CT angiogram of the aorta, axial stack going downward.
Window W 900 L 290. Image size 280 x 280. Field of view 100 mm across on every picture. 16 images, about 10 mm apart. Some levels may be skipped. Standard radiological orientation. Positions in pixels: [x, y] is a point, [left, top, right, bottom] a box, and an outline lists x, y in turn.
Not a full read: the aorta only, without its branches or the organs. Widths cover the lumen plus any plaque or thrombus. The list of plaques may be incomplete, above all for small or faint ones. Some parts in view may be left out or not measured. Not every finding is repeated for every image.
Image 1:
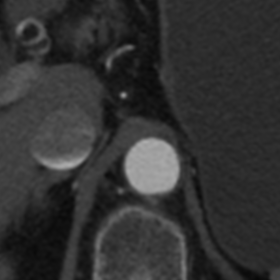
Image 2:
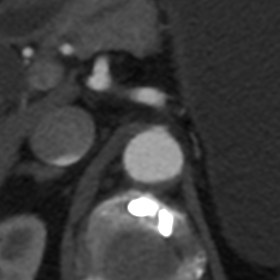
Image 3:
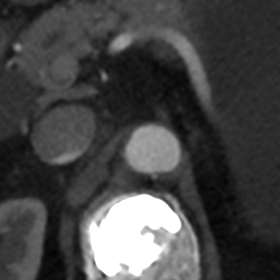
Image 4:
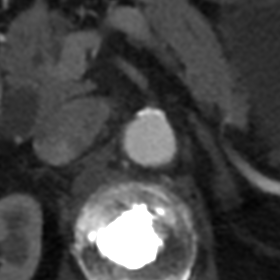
Image 2. Aorta outline [151, 126, 162, 126, 181, 154, 179, 170, 173, 176, 139, 179, 126, 166, 128, 147]: no aneurysm, dissection or stenosis, diameter about 19 mm.
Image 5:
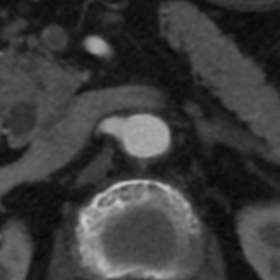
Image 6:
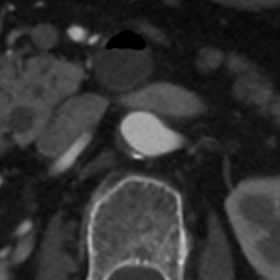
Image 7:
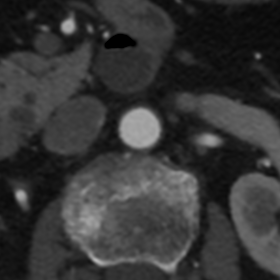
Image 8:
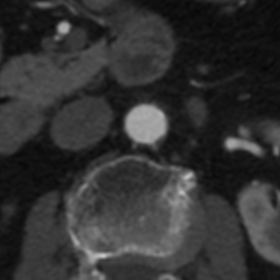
Image 8. Abdominal aorta outline [138, 107, 153, 107, 162, 117, 162, 132, 151, 142, 134, 138, 128, 130, 128, 117]: single lumen, without aneurysm or stenosis, 13 x 12 mm.
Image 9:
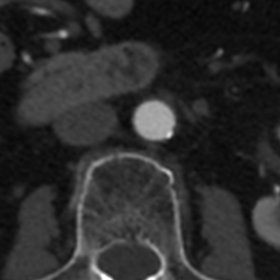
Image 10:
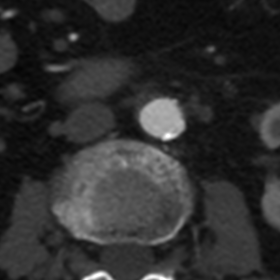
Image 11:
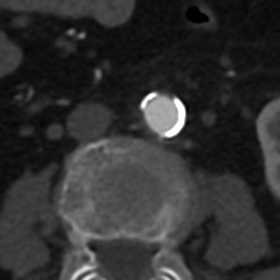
Image 10. Abdominal aorta outline [156, 100, 174, 100, 177, 111, 185, 119, 185, 126, 172, 138, 152, 134, 141, 121, 143, 109]: single lumen, without aneurysm or stenosis, 16 x 14 mm. Wall calcification: [168, 135], along the left posterior wall.
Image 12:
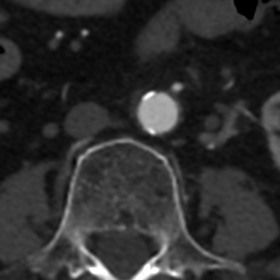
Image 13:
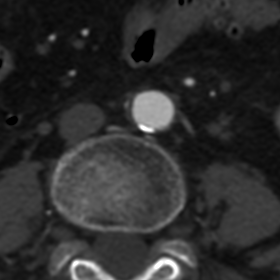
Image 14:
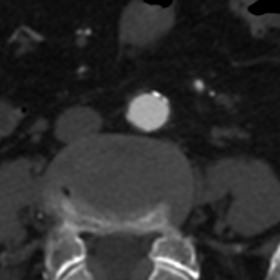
Image 12. Abdominal aorta outline [147, 90, 171, 92, 177, 98, 179, 121, 175, 125, 161, 132, 148, 132, 135, 121, 135, 98]: not aneurysmal, dissected or narrowed, about 16 mm across. Patent lumen: [158, 112]. Non-calcified wall material: [138, 101], on the right anterior side. Wall calcification: [149, 95], on the right anterior side; [152, 131], on the posterior side.
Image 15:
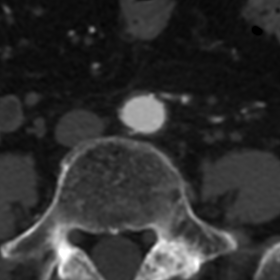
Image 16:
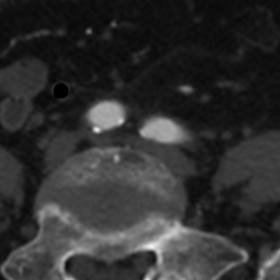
Image 15. Abdominal aorta outline [145, 94, 153, 94, 162, 103, 162, 121, 150, 131, 138, 131, 124, 119, 124, 108]: no aneurysm, dissection or stenosis, about 14 mm across.
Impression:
No aneurysm, dissection or stenosis on these images. Atherosclerosis, with calcified plaque and non-calcified plaque or thrombus.